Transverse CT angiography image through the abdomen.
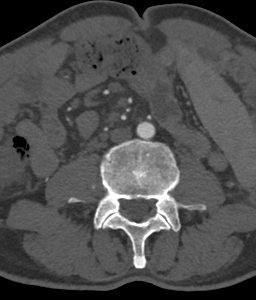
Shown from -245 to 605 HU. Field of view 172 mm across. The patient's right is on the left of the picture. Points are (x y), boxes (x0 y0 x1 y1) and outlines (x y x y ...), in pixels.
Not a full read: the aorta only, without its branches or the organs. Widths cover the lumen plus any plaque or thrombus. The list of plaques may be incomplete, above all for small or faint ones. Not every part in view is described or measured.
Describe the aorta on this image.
Abdominal aorta (138 123 153 137): unremarkable, diameter about 10 mm.